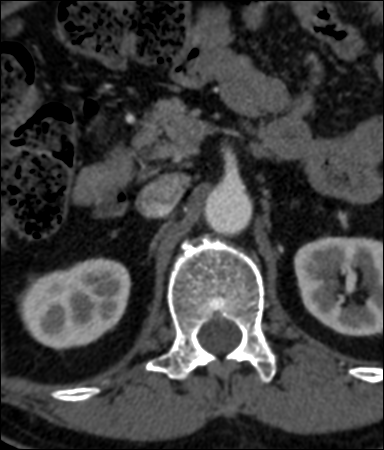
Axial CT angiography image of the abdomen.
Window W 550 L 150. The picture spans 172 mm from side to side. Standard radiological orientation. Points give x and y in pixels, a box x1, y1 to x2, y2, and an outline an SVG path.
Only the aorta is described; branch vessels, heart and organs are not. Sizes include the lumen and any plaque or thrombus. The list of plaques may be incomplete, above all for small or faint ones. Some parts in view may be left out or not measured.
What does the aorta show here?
Abdominal aorta: x1=206 y1=183 x2=251 y2=233
- finding: no aneurysm, dissection or stenosis
- size: measuring 23 by 20 mm